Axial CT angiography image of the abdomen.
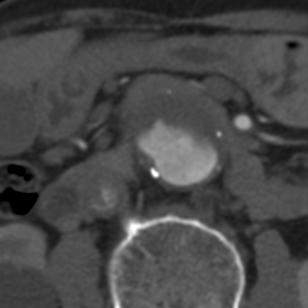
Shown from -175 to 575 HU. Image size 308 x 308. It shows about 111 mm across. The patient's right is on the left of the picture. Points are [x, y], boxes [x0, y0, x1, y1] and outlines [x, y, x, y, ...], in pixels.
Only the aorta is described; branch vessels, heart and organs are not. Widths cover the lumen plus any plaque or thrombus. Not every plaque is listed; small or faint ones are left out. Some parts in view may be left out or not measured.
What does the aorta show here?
Abdominal aorta: [132, 93, 224, 185]
- finding: aneurysmal
- size: 36 x 30 mm
- lumen: outline [158, 123, 170, 131, 188, 134, 194, 149, 213, 151, 215, 164, 206, 176, 191, 183, 173, 183, 164, 179, 154, 158, 140, 146, 140, 140], on the posterior side
- non-calcified plaque or thrombus: [176, 112], along the anterior wall, about 40 HU
- wall calcification: [155, 174], along the right posterior wall